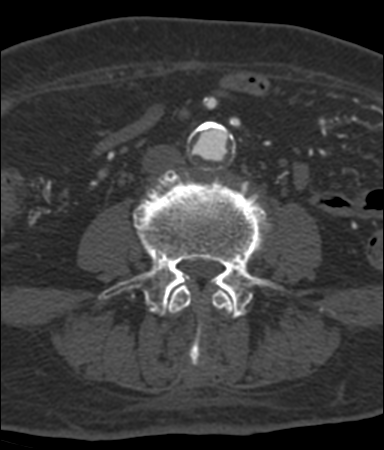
Axial CT angiogram image of the abdomen.
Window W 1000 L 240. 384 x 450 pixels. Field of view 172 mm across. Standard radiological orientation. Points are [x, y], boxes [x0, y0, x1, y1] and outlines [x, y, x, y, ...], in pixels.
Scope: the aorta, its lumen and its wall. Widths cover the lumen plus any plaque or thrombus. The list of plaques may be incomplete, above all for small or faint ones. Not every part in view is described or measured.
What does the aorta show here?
Abdominal aorta [183, 120, 234, 168]: stenosis, 24 x 21 mm. Lumen: [211, 145], taking 40% of the vessel's area. Non-calcified wall material: outline [227, 153, 230, 153, 230, 161, 224, 165, 210, 167, 191, 162, 193, 155, 200, 156, 206, 161, 219, 162], on the posterior side, about 30 HU. Wall calcification: [204, 126], on the anterior side.